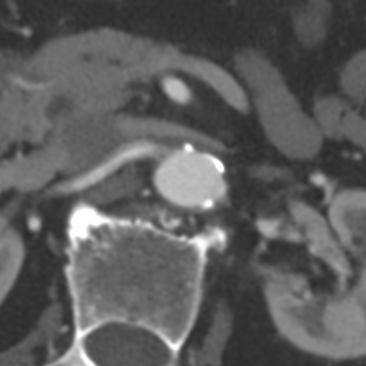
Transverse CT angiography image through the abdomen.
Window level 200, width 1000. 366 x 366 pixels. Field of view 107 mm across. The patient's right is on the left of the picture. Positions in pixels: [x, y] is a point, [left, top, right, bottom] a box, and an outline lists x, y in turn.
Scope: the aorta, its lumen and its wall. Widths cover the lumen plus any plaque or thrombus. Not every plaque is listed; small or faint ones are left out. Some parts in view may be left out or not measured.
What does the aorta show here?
Abdominal aorta: [153, 143, 223, 209]
- finding: not aneurysmal, dissected or narrowed
- size: diameter about 20 mm
- wall calcification: [188, 147], along the anterior wall; [208, 203], on the left posterior side; [219, 166], along the left anterior wall